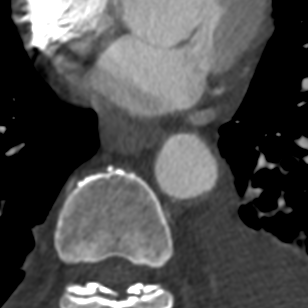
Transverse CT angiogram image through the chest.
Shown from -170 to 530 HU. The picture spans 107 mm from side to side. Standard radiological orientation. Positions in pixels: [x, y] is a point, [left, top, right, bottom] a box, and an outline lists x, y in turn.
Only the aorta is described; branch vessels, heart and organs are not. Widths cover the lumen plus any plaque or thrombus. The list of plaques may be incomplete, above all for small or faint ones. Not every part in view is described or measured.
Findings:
Descending aorta outline [178, 133, 198, 133, 209, 138, 221, 158, 221, 176, 216, 187, 198, 199, 178, 199, 168, 195, 155, 176, 155, 156, 160, 145]: no aneurysm, dissection or stenosis, diameter about 24 mm. Non-calcified wall material: [212, 146], on the left anterior side.
Impression:
No aneurysm, dissection or stenosis here. Atherosclerosis, with non-calcified plaque or thrombus.